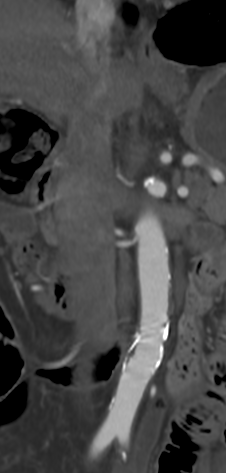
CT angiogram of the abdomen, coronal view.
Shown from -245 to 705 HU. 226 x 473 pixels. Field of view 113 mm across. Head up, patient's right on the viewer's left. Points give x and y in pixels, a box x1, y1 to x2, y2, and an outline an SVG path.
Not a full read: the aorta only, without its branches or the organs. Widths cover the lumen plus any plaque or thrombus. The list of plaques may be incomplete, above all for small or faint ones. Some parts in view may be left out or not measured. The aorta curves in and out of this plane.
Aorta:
Abdominal aorta outline M143 217L155 218L168 250L170 331L160 366L139 397L128 436H97L109 416L128 345L141 324L143 299L136 227Z: single lumen, without aneurysm or stenosis, up to about 17 mm wide on this picture. Wall calcification: (x=137, y=340); (x=164, y=337); (x=165, y=334).
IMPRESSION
No aneurysm, dissection or stenosis here. Calcified plaque.